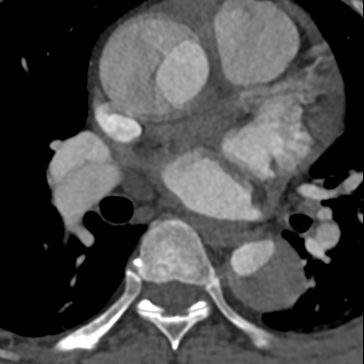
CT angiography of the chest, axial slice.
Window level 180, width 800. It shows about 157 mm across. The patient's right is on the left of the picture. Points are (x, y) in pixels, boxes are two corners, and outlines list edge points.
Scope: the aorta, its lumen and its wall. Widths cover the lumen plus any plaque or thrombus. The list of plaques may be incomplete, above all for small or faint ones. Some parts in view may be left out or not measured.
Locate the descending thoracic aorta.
Outline (257, 237) (272, 237) (285, 242) (296, 251) (301, 261) (301, 283) (296, 292) (279, 305) (257, 306) (241, 300) (233, 292) (227, 277) (227, 267) (233, 252) (244, 242).
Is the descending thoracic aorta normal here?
Dissected, with a true and a false lumen.
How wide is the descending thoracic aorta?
Measuring 33 by 30 mm.
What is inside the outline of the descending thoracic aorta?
True lumen: outline (265, 240) (273, 242) (271, 255) (249, 274) (239, 275) (230, 262) (235, 250) (244, 244), on the right anterior side, about 320 HU. False lumen: (275, 281), about 80 HU.